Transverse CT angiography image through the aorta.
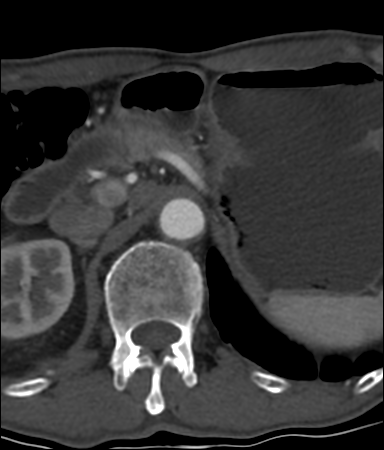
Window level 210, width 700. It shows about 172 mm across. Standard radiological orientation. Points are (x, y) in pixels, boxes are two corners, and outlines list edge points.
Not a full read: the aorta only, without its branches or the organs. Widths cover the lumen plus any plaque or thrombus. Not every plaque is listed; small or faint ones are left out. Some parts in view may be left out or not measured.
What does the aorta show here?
[{"segment": "aorta", "location": "(161, 198)-(203, 242)", "finding": "not aneurysmal, dissected or narrowed", "size": "diameter about 20 mm"}]